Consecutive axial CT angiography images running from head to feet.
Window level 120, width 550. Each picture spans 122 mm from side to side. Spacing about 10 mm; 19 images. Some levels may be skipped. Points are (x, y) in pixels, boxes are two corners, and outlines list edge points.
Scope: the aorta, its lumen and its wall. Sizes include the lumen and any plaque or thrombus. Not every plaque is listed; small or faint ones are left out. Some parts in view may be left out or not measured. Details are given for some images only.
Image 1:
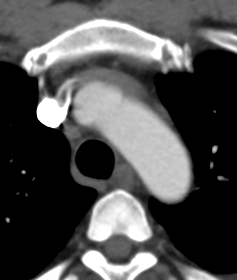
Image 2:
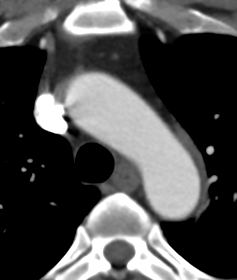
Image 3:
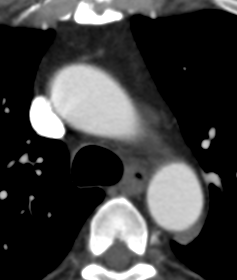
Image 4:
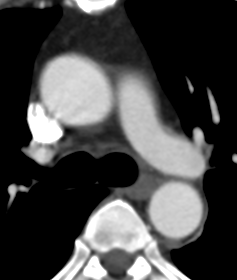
Image 2. Aortic arch outline (84, 74) (103, 74) (128, 89) (158, 118) (189, 156) (198, 177) (198, 195) (193, 207) (186, 214) (167, 216) (159, 212) (147, 195) (145, 179) (139, 164) (129, 155) (116, 149) (74, 120) (72, 108) (65, 103) (65, 98) (71, 83): normal, seen along its length, about 29 mm in width.
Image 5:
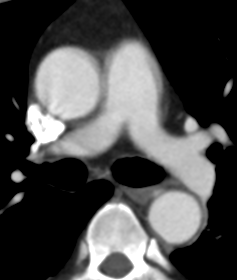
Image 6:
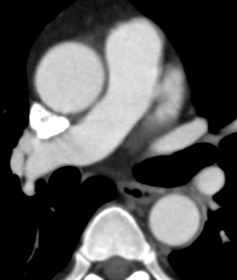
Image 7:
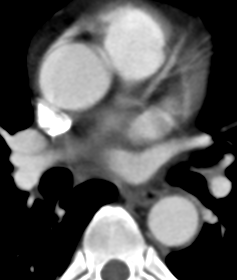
Image 6. Ascending aorta (37, 43)-(102, 111): borderline calibre; not dissected or narrowed, diameter about 35 mm. Descending thoracic aorta (151, 195)-(198, 243): normal, diameter about 25 mm.
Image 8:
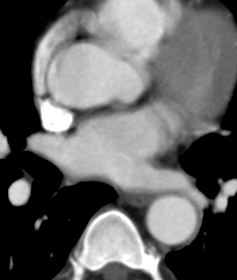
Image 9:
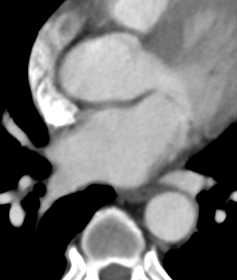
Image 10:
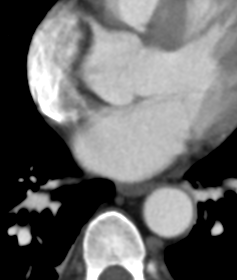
Image 10. Descending thoracic aorta (146, 189)-(192, 234): unremarkable, about 24 mm across.
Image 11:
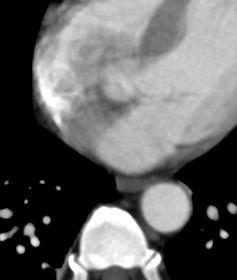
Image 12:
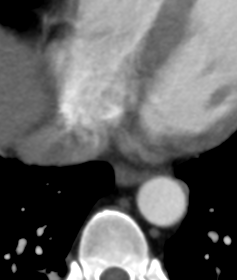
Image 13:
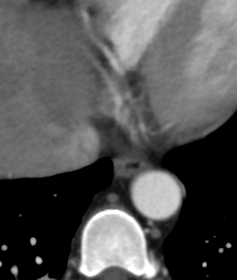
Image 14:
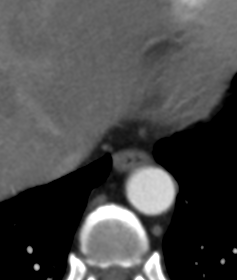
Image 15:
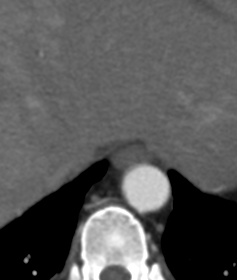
Image 12. Descending thoracic aorta (139, 178)-(184, 224): unremarkable, diameter about 24 mm.
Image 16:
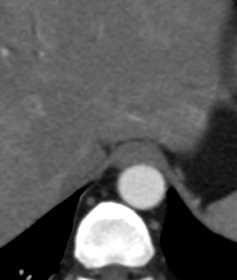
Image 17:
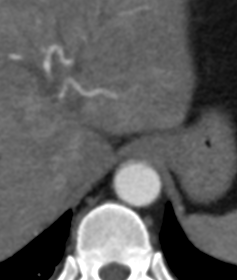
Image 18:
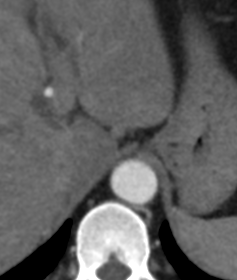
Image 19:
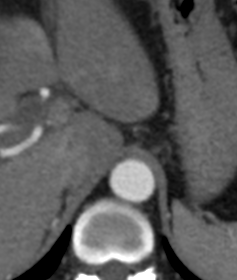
Image 18. Aorta (112, 161)-(155, 202): normal, diameter about 22 mm.
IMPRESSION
Borderline calibre of the ascending aorta, seen from images 4 to 7. No dissection or stenosis on these images.